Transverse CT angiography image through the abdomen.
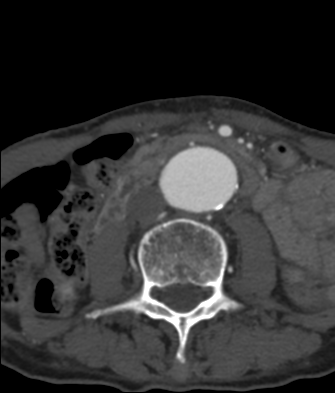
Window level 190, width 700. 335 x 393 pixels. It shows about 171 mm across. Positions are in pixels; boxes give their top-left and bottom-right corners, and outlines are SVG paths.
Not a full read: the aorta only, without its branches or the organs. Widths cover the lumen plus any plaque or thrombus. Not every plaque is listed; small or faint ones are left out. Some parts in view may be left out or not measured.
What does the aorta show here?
Abdominal aorta outline M190 145L214 148L226 155L235 167L237 189L219 210L189 211L180 209L172 206L161 191L160 177L165 165L173 156Z: aneurysmal dilatation, 40 x 34 mm. Lumen: near 340 HU. Calcified plaque: (x=219, y=206), on the left posterior side.